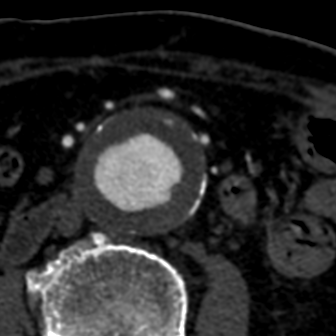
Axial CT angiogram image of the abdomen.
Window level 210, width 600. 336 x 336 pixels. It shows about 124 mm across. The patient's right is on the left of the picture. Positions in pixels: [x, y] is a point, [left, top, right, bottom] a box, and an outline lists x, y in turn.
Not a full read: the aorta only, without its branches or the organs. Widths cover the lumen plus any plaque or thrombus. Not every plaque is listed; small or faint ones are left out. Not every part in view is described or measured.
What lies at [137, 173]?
Patent lumen of the abdominal aorta.
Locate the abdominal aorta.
[77, 106, 211, 234].
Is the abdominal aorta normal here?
Aneurysmal dilatation.
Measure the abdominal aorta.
Measuring 50 by 47 mm.
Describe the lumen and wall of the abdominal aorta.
Patent lumen: [137, 173], about 300 HU. Non-calcified plaque or thrombus: [183, 143].